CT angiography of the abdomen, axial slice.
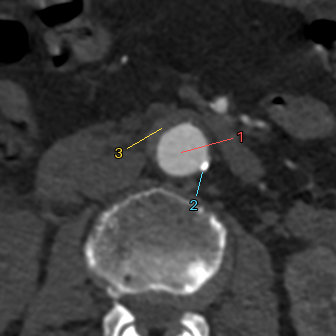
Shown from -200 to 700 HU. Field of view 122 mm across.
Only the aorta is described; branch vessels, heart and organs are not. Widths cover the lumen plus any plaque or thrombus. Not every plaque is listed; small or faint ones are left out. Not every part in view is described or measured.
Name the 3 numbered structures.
1. Patent lumen of the abdominal aorta.
2. Wall calcification in the abdominal aorta.
3. Non-calcified wall material in the abdominal aorta.
No aneurysm, dissection or stenosis here. Atherosclerosis, with calcified and non-calcified wall material.